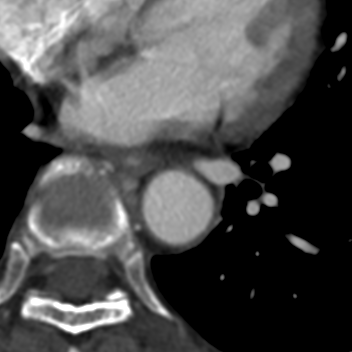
Axial CT angiography image of the chest.
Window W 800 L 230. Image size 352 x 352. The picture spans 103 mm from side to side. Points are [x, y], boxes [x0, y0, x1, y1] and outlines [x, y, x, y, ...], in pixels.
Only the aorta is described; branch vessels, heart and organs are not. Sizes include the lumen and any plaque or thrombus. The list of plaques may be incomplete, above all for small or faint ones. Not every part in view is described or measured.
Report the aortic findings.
Descending aorta: outline [165, 173, 190, 177, 209, 198, 205, 226, 186, 241, 167, 241, 146, 220, 148, 187]
- finding: single lumen, without aneurysm or stenosis
- size: measuring 20 by 19 mm